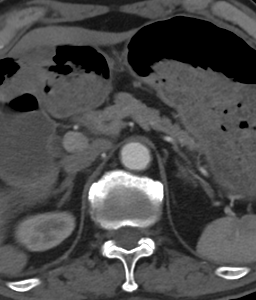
Axial CT angiography image of the aorta.
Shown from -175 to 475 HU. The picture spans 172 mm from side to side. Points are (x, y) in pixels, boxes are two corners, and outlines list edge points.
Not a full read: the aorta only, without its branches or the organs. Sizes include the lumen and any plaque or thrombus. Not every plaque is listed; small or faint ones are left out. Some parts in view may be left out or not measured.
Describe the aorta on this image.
Aorta (122, 143)-(148, 168): not aneurysmal, dissected or narrowed, measuring 19 by 17 mm.